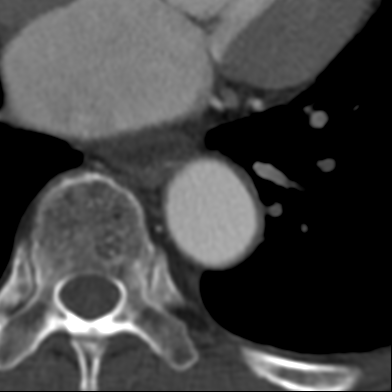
CT angiogram of the chest, axial slice.
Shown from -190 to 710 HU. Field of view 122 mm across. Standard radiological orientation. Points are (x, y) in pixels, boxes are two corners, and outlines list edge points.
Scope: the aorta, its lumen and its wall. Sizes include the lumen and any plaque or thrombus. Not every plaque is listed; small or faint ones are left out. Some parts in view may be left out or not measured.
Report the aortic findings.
Descending aorta (168, 162)-(253, 264): not aneurysmal, dissected or narrowed, short axis about 26 mm (oblique cut).